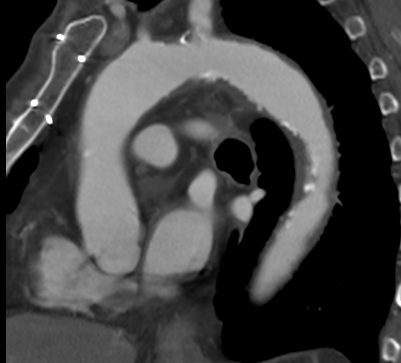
CT angiogram, oblique sagittal view along the aortic arch.
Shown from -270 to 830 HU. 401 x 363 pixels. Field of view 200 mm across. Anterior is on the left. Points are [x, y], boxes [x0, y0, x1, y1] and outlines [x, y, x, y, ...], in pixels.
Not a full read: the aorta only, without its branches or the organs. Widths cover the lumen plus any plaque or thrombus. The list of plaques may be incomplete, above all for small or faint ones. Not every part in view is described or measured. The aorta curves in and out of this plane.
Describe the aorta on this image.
Aorta from the ascending part to the descending thoracic part [75, 28, 336, 287]: single lumen, without aneurysm or stenosis, up to about 29 mm wide on this picture. Non-calcified wall material: outline [291, 135, 299, 135, 303, 138, 310, 158, 303, 166, 306, 169, 306, 177, 302, 183, 302, 192, 307, 193, 308, 196, 297, 205, 292, 204, 297, 182, 297, 163, 294, 161]; [324, 114]. Wall calcification: [182, 40]; [207, 74]; [286, 123]; [308, 187].